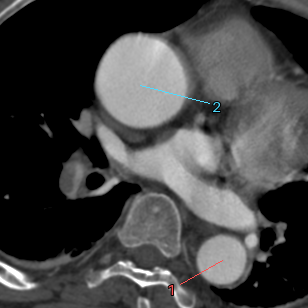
Axial CT angiography image of the chest.
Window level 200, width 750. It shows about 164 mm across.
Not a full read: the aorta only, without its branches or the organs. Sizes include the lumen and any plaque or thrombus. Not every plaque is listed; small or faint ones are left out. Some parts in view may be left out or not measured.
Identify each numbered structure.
1. Lumen of the descending thoracic aorta.
2. Lumen of the ascending aorta.
Aneurysm of the ascending aorta. Calcified plaque.